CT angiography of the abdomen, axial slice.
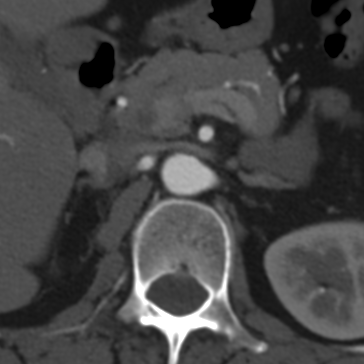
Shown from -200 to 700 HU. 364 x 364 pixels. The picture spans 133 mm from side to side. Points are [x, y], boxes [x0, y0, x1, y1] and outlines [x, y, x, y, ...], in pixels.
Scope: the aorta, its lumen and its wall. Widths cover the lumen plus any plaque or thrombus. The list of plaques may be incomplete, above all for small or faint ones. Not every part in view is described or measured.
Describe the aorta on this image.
Abdominal aorta [162, 154, 207, 193]: no aneurysm, dissection or stenosis, 18 x 15 mm. Patent lumen: near 420 HU.